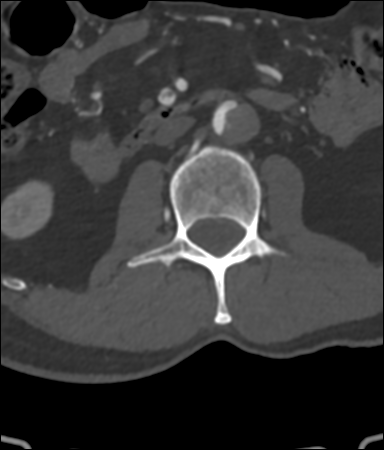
Transverse CT angiogram image through the abdomen.
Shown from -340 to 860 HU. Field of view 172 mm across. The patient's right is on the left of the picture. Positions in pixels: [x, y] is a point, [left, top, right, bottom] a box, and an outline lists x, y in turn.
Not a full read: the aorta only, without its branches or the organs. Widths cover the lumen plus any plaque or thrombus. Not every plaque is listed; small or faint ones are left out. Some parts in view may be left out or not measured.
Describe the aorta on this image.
[{"segment": "abdominal aorta", "location": "[213, 101, 257, 144]", "finding": "dissection, with two lumens", "size": "20 x 20 mm", "true lumen": "outline [226, 101, 233, 101, 235, 106, 225, 113, 224, 128, 217, 133, 213, 126, 213, 117, 216, 110], on the right anterior side, about 520 HU", "false lumen": "outline [237, 102, 248, 105, 254, 111, 257, 129, 245, 143, 229, 144, 219, 135, 227, 123, 227, 112, 232, 110], near 80 HU"}]